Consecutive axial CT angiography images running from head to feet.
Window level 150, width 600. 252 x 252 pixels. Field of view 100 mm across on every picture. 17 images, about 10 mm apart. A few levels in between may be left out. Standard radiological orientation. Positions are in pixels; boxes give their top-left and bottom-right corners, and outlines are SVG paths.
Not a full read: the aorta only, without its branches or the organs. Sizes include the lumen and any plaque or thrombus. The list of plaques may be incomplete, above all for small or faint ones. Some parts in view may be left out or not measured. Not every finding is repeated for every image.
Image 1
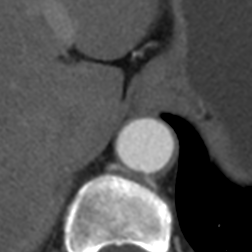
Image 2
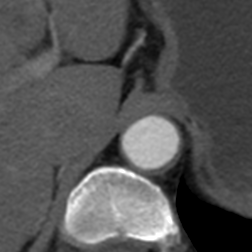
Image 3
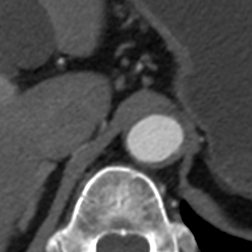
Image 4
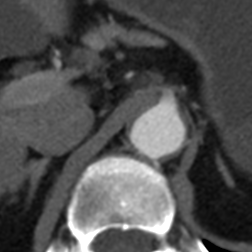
Image 2. Aorta x1=122 y1=113 x2=180 y2=171: single lumen, without aneurysm or stenosis, diameter about 24 mm. Patent lumen: (x=150, y=142). Non-calcified wall material: (x=168, y=164), on the left posterior side.
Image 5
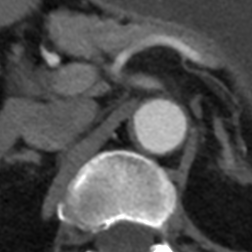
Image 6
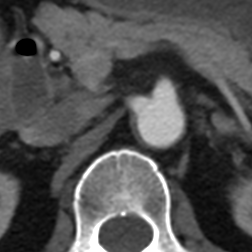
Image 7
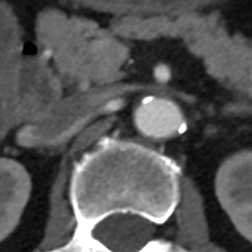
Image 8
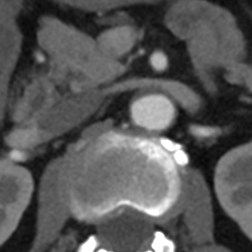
Image 6. Aorta x1=132 y1=93 x2=182 y2=146: single lumen, without aneurysm or stenosis, measuring 21 by 20 mm. Non-calcified wall material: (x=135, y=125), on the right side.
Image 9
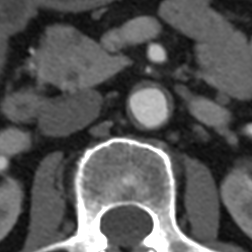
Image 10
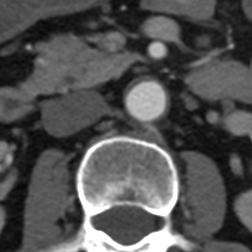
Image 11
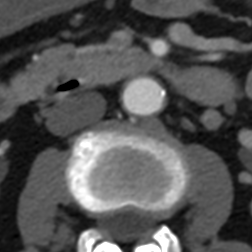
Image 11. Abdominal aorta x1=120 y1=73 x2=165 y2=117: no aneurysm, dissection or stenosis, diameter about 18 mm. Patent lumen: (x=143, y=96).
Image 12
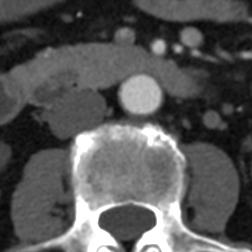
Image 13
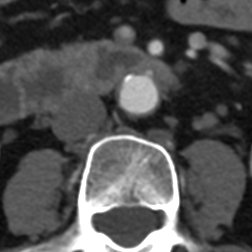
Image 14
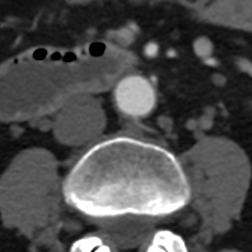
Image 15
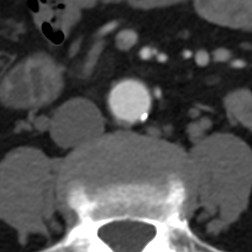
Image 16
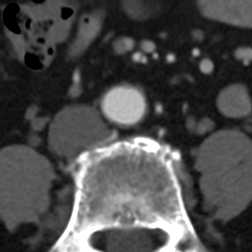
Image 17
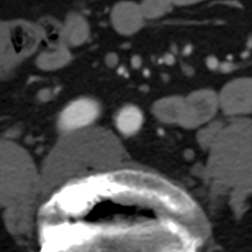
Image 16. Abdominal aorta x1=103 y1=88 x2=143 y2=122: single lumen, without aneurysm or stenosis, measuring 17 by 14 mm.
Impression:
No aneurysm, dissection or stenosis on these images. Atherosclerosis, with calcified and non-calcified wall material.